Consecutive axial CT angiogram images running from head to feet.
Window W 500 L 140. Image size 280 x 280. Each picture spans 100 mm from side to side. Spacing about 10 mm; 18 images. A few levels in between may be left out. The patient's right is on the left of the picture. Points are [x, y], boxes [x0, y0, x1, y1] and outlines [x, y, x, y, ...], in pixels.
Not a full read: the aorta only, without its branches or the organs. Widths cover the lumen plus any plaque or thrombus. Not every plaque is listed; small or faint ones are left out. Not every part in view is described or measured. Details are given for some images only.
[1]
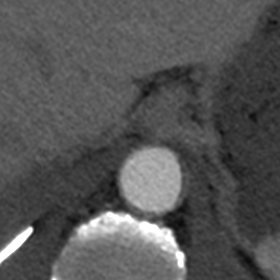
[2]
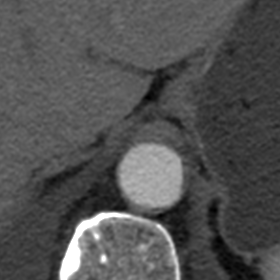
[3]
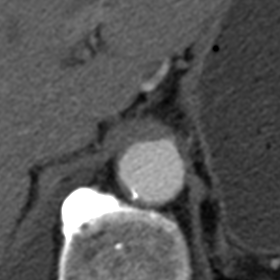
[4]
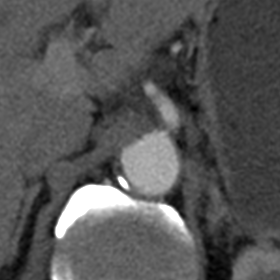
Image 1. Aorta outline [145, 148, 165, 149, 176, 158, 179, 191, 170, 208, 143, 210, 124, 195, 120, 173, 124, 165]: no aneurysm, dissection or stenosis, 23 x 21 mm.
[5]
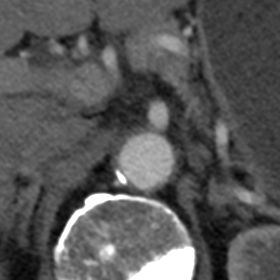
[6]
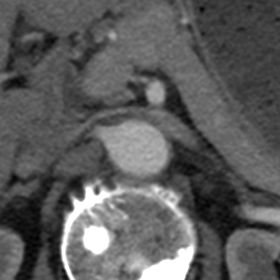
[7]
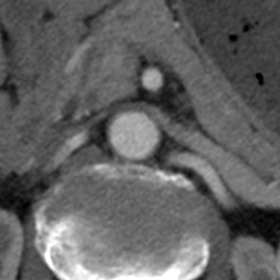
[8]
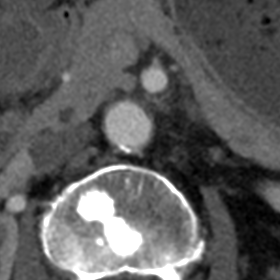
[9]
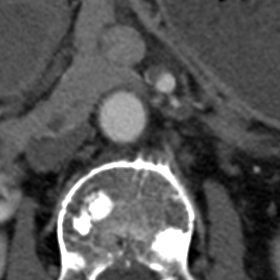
Image 9. Abdominal aorta outline [115, 93, 134, 95, 144, 111, 142, 129, 128, 141, 113, 139, 102, 126, 103, 103]: not aneurysmal, dissected or narrowed, diameter about 17 mm.
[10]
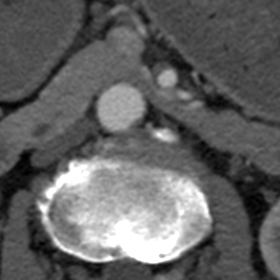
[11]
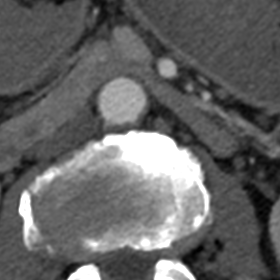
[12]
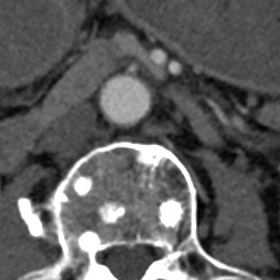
Image 10. Abdominal aorta outline [117, 84, 136, 89, 144, 103, 142, 114, 124, 130, 108, 128, 98, 114, 100, 97]: not aneurysmal, dissected or narrowed, 18 x 15 mm.
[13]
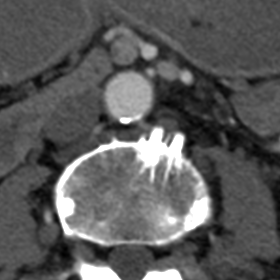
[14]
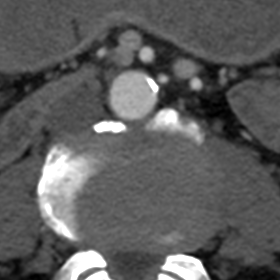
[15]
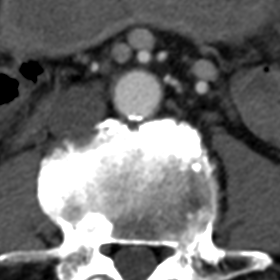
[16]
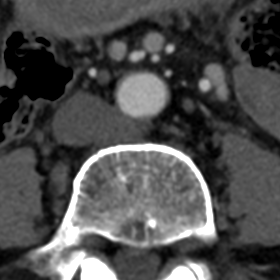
Image 13. Abdominal aorta outline [123, 72, 139, 74, 153, 93, 151, 111, 134, 124, 117, 122, 103, 104, 107, 84]: no aneurysm, dissection or stenosis, diameter about 18 mm. Calcified plaque: [124, 120], along the posterior wall.
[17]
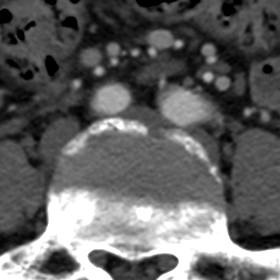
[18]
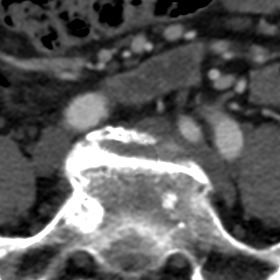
Image 18. Right iliac artery [85, 111]: no dissection or stenosis seen.
Summary:
No aneurysm, dissection or stenosis on these images. Atherosclerosis, with calcified and non-calcified wall material.